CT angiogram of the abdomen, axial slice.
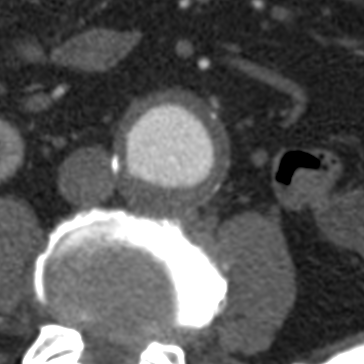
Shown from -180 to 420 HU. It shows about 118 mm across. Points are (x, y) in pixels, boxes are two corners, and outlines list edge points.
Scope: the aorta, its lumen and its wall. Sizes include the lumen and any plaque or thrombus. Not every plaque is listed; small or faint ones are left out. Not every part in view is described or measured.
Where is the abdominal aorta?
(112, 94)-(225, 209).
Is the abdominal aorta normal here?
Aneurysmal.
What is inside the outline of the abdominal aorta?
Contrast-filled lumen: (168, 146). Non-calcified wall material: (166, 196), nearly circumferential, about 50 HU. Calcified plaque: (114, 164), along the right wall.
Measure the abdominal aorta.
About 38 mm across.